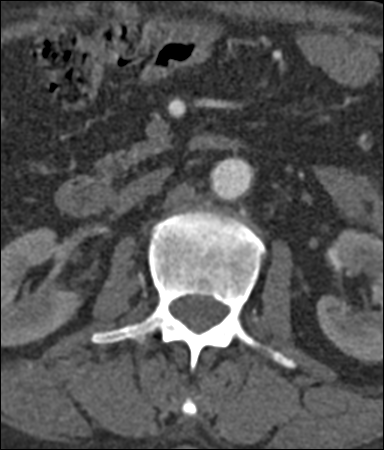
Axial CT angiography image of the abdomen.
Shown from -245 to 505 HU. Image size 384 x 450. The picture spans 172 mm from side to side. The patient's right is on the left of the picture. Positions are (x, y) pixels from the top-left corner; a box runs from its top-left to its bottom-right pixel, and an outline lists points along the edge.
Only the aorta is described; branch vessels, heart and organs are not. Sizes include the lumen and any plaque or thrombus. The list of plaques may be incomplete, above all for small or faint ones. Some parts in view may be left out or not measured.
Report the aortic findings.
Abdominal aorta: (213, 161)-(249, 197)
- finding: single lumen, without aneurysm or stenosis
- size: measuring 18 by 16 mm